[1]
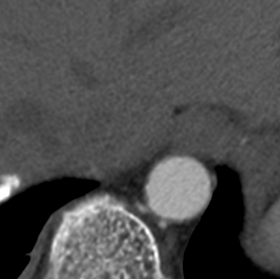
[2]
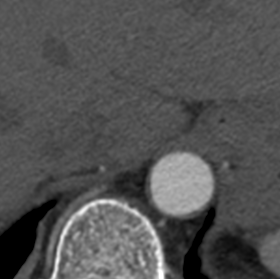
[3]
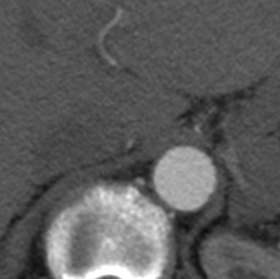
Axial CT angiogram series of the aorta from top to bottom.
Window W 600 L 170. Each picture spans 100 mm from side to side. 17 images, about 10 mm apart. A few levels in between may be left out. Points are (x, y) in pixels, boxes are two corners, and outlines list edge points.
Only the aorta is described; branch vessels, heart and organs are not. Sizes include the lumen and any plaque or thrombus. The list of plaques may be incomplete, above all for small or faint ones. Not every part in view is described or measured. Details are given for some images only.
Image 3. Aorta (154, 147)-(215, 210): no aneurysm, dissection or stenosis, measuring 23 by 22 mm.
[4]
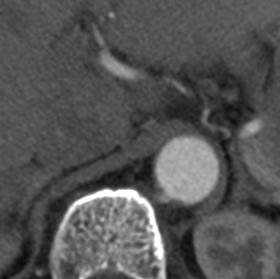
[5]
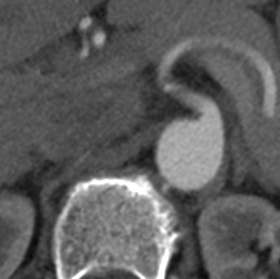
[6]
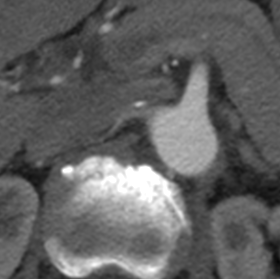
Image 6. Abdominal aorta (150, 104)-(217, 174): not aneurysmal, dissected or narrowed, about 24 mm across.
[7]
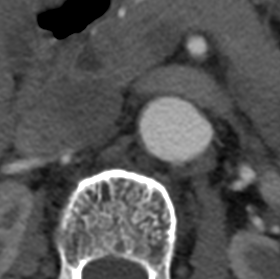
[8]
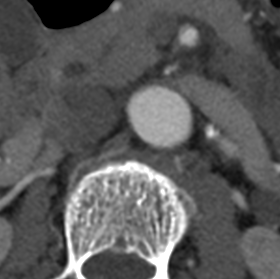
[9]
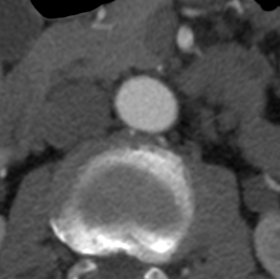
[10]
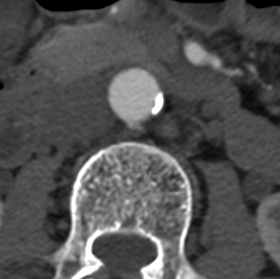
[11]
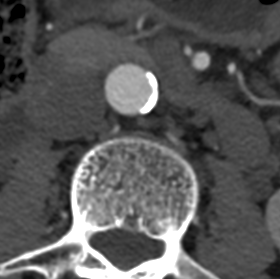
Image 11. Abdominal aorta (105, 65)-(157, 112): single lumen, without aneurysm or stenosis, 20 x 17 mm. Calcified plaque: (148, 107), on the left posterior side.
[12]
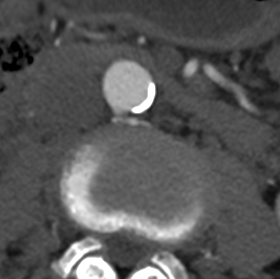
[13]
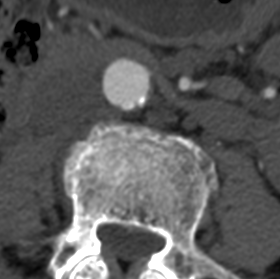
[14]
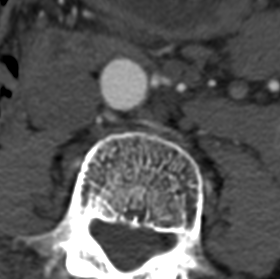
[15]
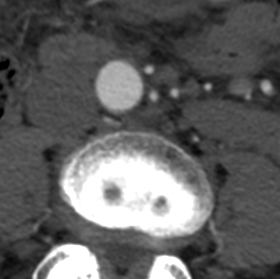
Image 14. Abdominal aorta (102, 59)-(146, 109): single lumen, without aneurysm or stenosis, 18 x 16 mm.
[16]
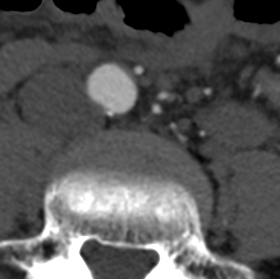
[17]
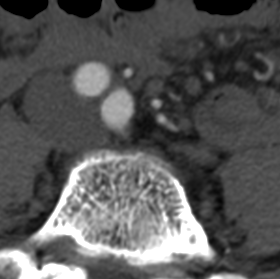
Image 17. Right iliac artery (76, 63)-(108, 95): single lumen, without aneurysm or stenosis, about 12 mm across. Left iliac artery (102, 91)-(132, 125): no aneurysm, dissection or stenosis, short axis about 11 mm (oblique cut).
Impression:
No aneurysm, dissection or stenosis on these images. Atherosclerosis, with calcified plaque.